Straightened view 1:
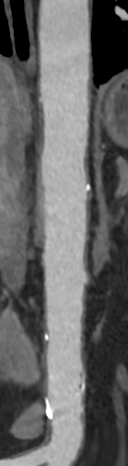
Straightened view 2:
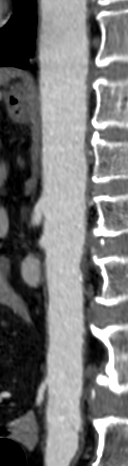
Straightened (curved planar) CT angiogram reformats of the aorta in two planes at right angles.
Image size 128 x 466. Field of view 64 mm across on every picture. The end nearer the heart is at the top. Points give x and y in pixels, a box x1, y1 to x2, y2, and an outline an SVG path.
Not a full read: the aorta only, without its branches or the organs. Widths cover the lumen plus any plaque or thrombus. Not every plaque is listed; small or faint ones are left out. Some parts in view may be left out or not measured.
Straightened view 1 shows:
Aorta from the descending thoracic part to the abdominal part x1=35 y1=0 x2=93 y2=465: single lumen, without aneurysm or stenosis, greatest width here about 24 mm. Non-calcified wall material: (x=47, y=439); outline M81 327L84 329L85 336L83 350L80 349Z; (x=89, y=87). Calcified plaque: (x=46, y=337); (x=49, y=413).
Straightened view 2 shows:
Aorta from the descending thoracic part to the abdominal part x1=39 y1=0 x2=91 y2=465: no aneurysm, dissection or stenosis, greatest width here about 24 mm. Non-calcified wall material: (x=47, y=299); (x=80, y=446).
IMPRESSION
No aneurysm, dissection or stenosis here. Atherosclerosis, with calcified plaque and non-calcified plaque or thrombus.